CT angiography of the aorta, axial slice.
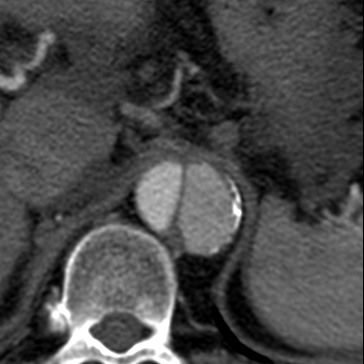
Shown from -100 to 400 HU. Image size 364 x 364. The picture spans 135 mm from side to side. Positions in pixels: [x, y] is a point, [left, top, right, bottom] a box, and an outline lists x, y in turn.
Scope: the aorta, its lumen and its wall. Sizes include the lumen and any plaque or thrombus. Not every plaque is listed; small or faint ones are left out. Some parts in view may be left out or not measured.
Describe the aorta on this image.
[{"segment": "aorta", "location": "outline [161, 160, 178, 161, 183, 165, 207, 163, 235, 182, 240, 196, 240, 222, 231, 238, 214, 253, 204, 255, 183, 251, 168, 235, 158, 233, 140, 215, 136, 189, 141, 175]", "finding": "dissection, with two lumens", "size": "measuring 41 by 32 mm", "true lumen": "outline [161, 160, 178, 161, 184, 171, 189, 163, 196, 166, 189, 184, 180, 185, 181, 199, 177, 201, 177, 209, 171, 216, 169, 226, 157, 232, 140, 215, 136, 189, 141, 175], along the right anterior wall", "false lumen": "outline [201, 163, 207, 163, 226, 182, 227, 192, 234, 199, 229, 203, 234, 219, 231, 224, 237, 226, 229, 234, 230, 239, 211, 254, 187, 249, 178, 224, 179, 207, 183, 204, 196, 167], on the left posterior side, about 150 HU", "non-calcified wall material": "[174, 233], on the right posterior side, about 50 HU", "wall calcification": "[238, 212], along the left wall"}]